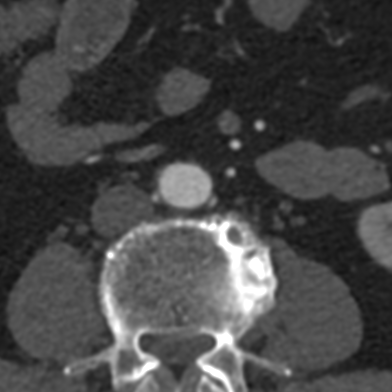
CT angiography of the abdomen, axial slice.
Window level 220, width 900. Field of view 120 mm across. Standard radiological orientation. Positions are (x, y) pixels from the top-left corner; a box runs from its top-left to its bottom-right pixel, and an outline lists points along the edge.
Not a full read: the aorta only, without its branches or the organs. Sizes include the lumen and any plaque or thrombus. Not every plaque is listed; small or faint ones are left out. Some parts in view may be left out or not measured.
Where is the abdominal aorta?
(159, 164)-(209, 205).
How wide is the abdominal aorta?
Short axis about 13 mm (oblique cut).
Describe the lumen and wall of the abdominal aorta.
Lumen: near 350 HU.
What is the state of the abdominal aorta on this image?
Not aneurysmal, dissected or narrowed.